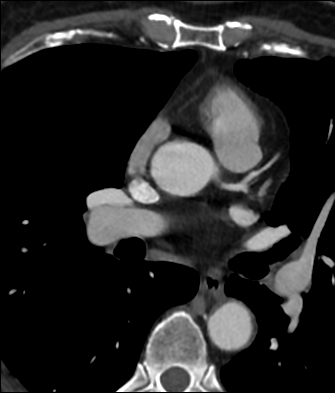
Transverse CT angiography image through the chest.
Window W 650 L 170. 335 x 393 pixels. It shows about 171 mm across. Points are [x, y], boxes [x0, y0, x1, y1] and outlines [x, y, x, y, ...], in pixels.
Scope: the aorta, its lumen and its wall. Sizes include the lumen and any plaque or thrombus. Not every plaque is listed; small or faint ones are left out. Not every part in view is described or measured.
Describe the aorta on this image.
Descending thoracic aorta: outline [225, 300, 238, 303, 252, 317, 254, 323, 252, 335, 236, 347, 221, 347, 210, 333, 212, 309]
- finding: no aneurysm, dissection or stenosis
- size: 25 x 23 mm
- non-calcified plaque or thrombus: [252, 326], on the left side